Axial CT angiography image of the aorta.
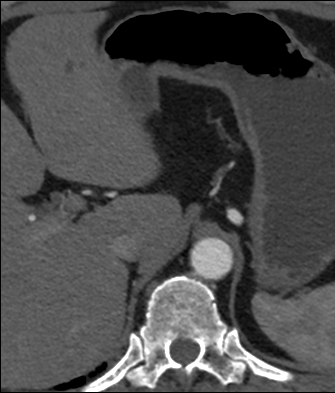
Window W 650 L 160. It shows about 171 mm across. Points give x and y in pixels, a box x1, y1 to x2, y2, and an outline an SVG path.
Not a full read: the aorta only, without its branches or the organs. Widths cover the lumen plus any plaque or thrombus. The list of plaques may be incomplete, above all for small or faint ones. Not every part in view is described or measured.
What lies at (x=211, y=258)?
Patent lumen of the aorta.
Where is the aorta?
Outline M204 240H219L228 246L231 257L230 266L216 277H206L200 274L193 265V250Z.
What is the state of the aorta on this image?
No aneurysm, dissection or stenosis.
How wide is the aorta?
20 x 19 mm.
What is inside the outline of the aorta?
Patent lumen: about 290 HU.